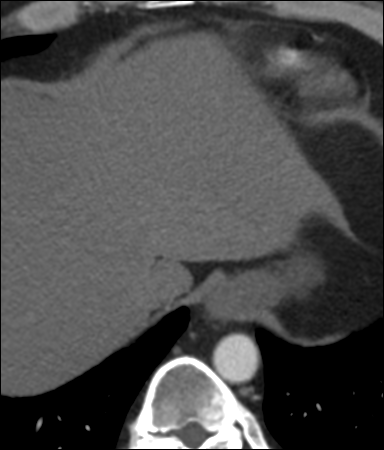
Axial CT angiography image of the aorta.
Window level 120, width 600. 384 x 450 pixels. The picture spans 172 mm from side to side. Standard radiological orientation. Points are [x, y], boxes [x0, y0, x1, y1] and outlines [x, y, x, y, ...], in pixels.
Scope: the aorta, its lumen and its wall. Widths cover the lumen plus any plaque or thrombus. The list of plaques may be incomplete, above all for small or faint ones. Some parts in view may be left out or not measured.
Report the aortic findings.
Aorta [215, 335, 255, 381]: not aneurysmal, dissected or narrowed, 21 x 18 mm.